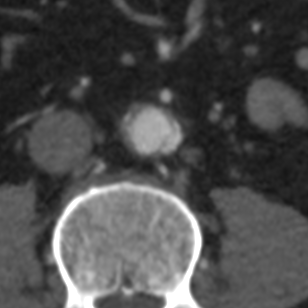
Transverse CT angiogram image through the abdomen.
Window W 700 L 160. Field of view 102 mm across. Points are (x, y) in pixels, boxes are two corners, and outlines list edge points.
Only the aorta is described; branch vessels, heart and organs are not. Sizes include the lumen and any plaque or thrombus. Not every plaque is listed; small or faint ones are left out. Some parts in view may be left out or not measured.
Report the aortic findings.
Abdominal aorta (118, 102)-(180, 152): no aneurysm, dissection or stenosis, short axis about 16 mm (oblique cut). Contrast-filled lumen: (150, 131). Non-calcified wall material: (135, 109), on the right anterior side.